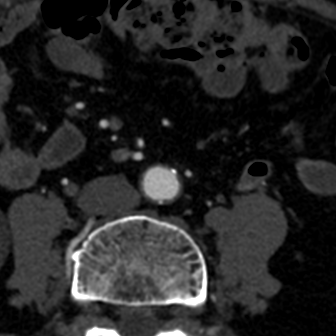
Transverse CT angiogram image through the abdomen.
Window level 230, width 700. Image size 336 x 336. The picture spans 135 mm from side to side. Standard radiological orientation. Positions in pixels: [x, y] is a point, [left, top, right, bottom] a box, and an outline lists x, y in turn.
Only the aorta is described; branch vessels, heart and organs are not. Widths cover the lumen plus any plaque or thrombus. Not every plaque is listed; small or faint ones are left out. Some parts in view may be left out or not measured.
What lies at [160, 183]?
Lumen of the abdominal aorta.
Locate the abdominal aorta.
[143, 164, 180, 202].
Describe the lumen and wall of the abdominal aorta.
Lumen: [160, 183].
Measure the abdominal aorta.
16 x 15 mm.
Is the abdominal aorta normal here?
No aneurysm, dissection or stenosis.